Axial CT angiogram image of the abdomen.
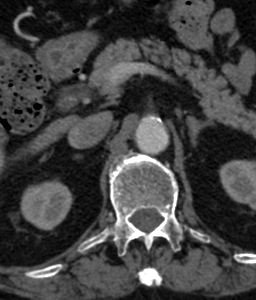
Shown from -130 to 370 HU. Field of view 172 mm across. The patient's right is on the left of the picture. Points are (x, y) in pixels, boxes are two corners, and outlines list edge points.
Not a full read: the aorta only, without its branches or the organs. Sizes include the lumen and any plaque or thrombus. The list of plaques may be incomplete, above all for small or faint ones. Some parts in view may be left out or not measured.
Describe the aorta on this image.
Abdominal aorta (136, 115)-(167, 153): no aneurysm, dissection or stenosis, about 24 mm across. Patent lumen: about 180 HU. Wall calcification: (159, 120), along the anterior wall.